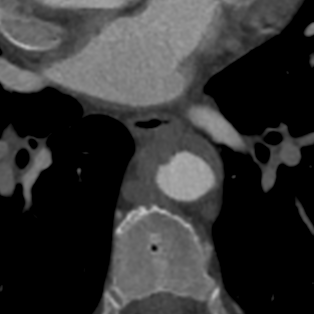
Axial CT angiogram image of the chest.
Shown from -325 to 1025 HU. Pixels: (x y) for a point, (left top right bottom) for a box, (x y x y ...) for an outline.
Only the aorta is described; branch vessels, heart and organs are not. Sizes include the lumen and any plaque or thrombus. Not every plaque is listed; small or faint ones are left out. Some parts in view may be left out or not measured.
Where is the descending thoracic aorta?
(143 135 216 200).
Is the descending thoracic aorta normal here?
Dissected, with a true and a false lumen.
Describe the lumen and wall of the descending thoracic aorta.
True lumen: (186 177), along the left posterior wall, near 520 HU. False lumen: outline (172 135 195 135 204 139 216 156 216 167 212 169 193 152 178 150 156 168 154 181 162 192 158 196 143 176 143 163 163 139), on the right anterior side, near 70 HU.